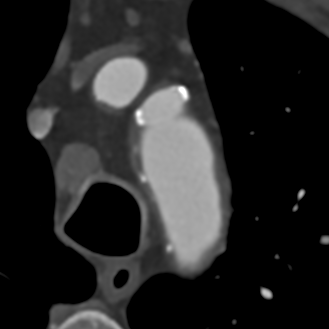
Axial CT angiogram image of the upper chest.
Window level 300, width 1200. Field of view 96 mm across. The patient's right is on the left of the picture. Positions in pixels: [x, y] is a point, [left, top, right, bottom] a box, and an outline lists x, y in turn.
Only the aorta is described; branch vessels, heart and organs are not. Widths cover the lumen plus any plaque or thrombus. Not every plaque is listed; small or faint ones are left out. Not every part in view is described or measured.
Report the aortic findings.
Aortic arch: [139, 84, 218, 262]
- finding: not aneurysmal, dissected or narrowed
- size: cut lengthwise, about 20 mm wide
- wall calcification: [182, 90]